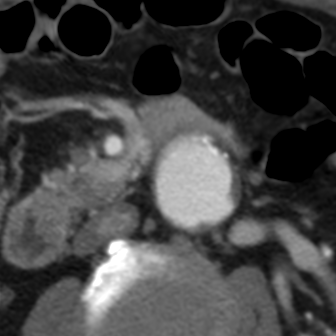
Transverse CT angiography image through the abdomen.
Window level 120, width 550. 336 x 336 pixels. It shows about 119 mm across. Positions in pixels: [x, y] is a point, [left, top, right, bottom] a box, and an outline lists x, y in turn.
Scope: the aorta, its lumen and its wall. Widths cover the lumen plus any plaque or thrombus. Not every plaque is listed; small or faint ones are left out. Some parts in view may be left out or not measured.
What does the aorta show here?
[{"segment": "abdominal aorta", "location": "[150, 128, 242, 230]", "finding": "aneurysm", "size": "about 35 mm across", "lumen": "[192, 184]", "non-calcified plaque or thrombus": "outline [185, 128, 206, 128, 207, 133, 182, 137, 170, 144, 158, 165, 156, 196, 152, 197, 150, 163, 155, 150, 165, 138], on the right anterior side; outline [219, 135, 232, 144, 223, 153, 216, 148], on the left anterior side; outline [235, 154, 242, 163, 242, 195, 238, 205, 233, 206, 229, 195, 231, 172, 226, 158], on the left side"}]